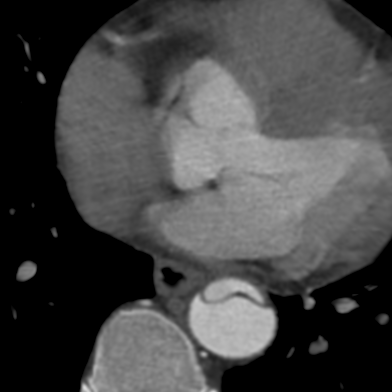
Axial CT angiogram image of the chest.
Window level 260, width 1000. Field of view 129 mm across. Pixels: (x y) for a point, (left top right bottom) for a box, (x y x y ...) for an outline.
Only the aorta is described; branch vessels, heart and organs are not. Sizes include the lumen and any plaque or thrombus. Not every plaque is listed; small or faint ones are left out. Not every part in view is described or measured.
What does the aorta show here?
[{"segment": "descending aorta", "location": "(189 279 273 356)", "finding": "dissection, with two lumens", "size": "measuring 28 by 25 mm", "true lumen": "outline (222 279 246 281 259 292 261 300 237 290 223 301 208 301 205 290), on the anterior side", "false lumen": "outline (196 297 204 302 239 298 269 308 273 312 273 335 259 351 248 356 215 353 195 337 189 325 191 302), about 460 HU"}]